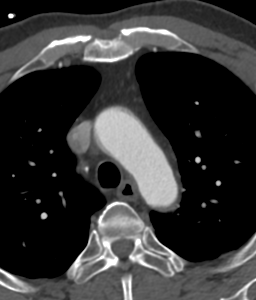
Transverse CT angiography image through the upper chest.
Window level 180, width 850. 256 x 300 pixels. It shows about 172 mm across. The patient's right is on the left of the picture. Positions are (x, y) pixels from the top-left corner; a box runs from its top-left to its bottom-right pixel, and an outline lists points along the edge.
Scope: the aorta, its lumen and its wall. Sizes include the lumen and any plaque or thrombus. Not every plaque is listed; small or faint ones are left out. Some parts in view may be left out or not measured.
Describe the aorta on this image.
Aortic arch outline (111, 107) (121, 107) (128, 110) (144, 126) (153, 141) (162, 151) (177, 186) (176, 197) (169, 205) (152, 206) (148, 204) (139, 191) (133, 176) (116, 159) (98, 145) (94, 136) (94, 123) (101, 112): not aneurysmal, dissected or narrowed, cut lengthwise, about 31 mm wide.